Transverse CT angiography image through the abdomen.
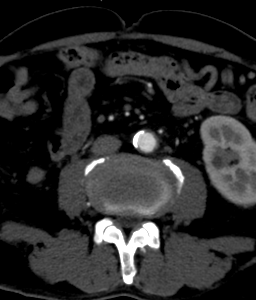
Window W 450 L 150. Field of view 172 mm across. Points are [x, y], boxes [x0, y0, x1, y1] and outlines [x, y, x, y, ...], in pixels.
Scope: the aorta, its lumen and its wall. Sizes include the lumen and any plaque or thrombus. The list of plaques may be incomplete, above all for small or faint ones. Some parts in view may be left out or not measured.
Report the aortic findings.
Abdominal aorta [132, 129, 158, 153]: single lumen, without aneurysm or stenosis, 18 x 16 mm. Contrast-filled lumen: outline [145, 131, 152, 136, 155, 143, 155, 145, 147, 151, 142, 150, 138, 144, 140, 134]. Wall calcification: [135, 139], on the right side.